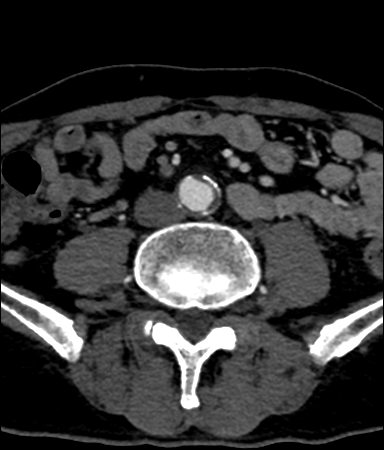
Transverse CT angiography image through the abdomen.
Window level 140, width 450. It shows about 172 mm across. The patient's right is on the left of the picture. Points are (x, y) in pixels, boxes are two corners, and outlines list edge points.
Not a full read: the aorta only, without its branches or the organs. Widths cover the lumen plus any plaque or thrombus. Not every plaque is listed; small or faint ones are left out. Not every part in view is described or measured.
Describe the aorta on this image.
Abdominal aorta: (176, 173)-(219, 215)
- finding: not aneurysmal, dissected or narrowed
- size: measuring 21 by 18 mm
- wall calcification: (205, 177), along the left anterior wall